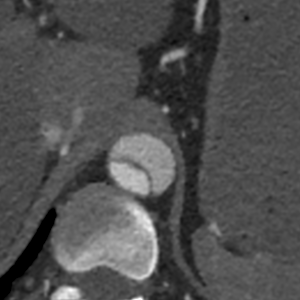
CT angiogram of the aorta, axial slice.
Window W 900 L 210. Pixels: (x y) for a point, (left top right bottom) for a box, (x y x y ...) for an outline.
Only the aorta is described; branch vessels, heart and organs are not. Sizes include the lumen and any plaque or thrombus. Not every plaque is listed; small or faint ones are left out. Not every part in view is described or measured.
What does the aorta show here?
Aorta: outline (133 134 156 137 170 149 170 183 158 193 139 193 121 179 111 177 109 153 118 139)
- finding: dissection
- true lumen: outline (109 162 135 169 147 181 149 191 139 193 121 179 111 177), along the right posterior wall
- false lumen: outline (133 134 156 137 170 149 170 183 158 193 148 184 152 178 149 175 145 178 140 173 147 173 147 168 128 156 121 156 117 161 111 160 109 153 118 139), along the left anterior wall, near 290 HU